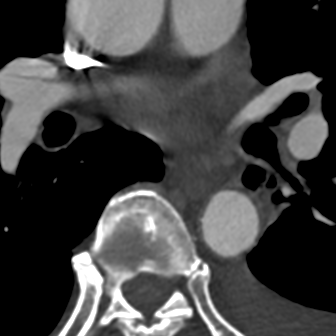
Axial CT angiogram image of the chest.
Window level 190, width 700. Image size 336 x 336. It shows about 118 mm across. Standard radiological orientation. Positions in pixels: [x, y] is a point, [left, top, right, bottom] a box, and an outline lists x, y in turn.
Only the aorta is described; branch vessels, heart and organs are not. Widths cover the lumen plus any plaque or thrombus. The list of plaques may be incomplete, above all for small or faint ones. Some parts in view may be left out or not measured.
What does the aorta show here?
Descending aorta [200, 188, 262, 256]: not aneurysmal, dissected or narrowed, about 23 mm across. Patent lumen: about 280 HU.